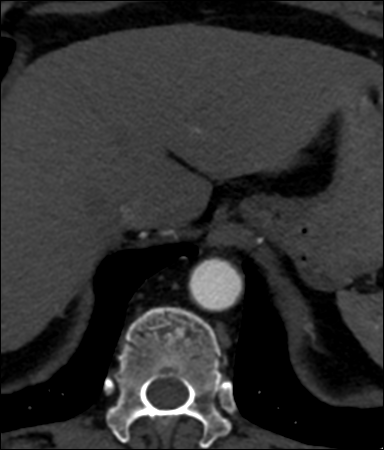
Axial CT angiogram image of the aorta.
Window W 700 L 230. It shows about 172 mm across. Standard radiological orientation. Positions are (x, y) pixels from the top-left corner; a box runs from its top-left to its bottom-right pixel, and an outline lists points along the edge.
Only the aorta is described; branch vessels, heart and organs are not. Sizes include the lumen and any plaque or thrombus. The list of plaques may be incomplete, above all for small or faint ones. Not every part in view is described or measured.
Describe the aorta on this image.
Aorta: outline (210, 260) (224, 261) (239, 276) (240, 290) (234, 301) (224, 308) (207, 308) (201, 305) (192, 293) (191, 279) (194, 271) (204, 261)
- finding: single lumen, without aneurysm or stenosis
- size: about 22 mm across
- contrast-filled lumen: about 340 HU